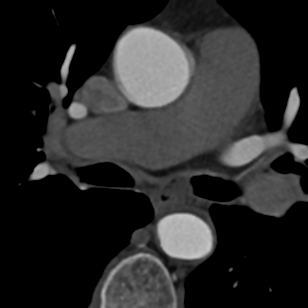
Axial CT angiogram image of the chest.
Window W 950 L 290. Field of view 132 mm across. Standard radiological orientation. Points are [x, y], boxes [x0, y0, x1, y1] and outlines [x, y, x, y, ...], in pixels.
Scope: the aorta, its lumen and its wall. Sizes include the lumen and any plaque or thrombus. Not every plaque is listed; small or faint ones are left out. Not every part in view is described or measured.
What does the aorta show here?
[{"segment": "proximal ascending aorta", "location": "outline [134, 27, 150, 27, 162, 31, 188, 50, 194, 60, 194, 74, 188, 85, 177, 99, 161, 107, 142, 107, 125, 101, 115, 82, 115, 46, 117, 41]", "finding": "borderline in width, below aneurysm size; no dissection or stenosis", "size": "36 x 34 mm"},
{"segment": "descending thoracic aorta", "location": "outline [172, 211, 191, 213, 210, 227, 213, 248, 205, 257, 172, 257, 159, 245, 157, 223]", "finding": "not aneurysmal, dissected or narrowed", "size": "short axis about 20 mm (oblique cut)", "contrast-filled lumen": "about 470 HU"}]